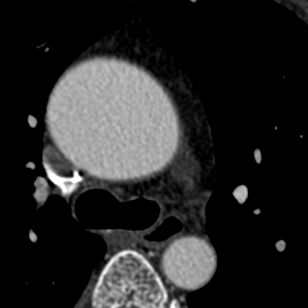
CT angiogram of the chest, axial slice.
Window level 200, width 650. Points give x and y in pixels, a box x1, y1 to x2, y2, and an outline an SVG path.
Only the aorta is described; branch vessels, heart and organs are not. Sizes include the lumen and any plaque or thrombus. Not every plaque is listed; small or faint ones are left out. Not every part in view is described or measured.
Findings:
Ascending aorta outline M92 59H114L133 65L148 74L167 95L178 123V145L170 160L160 170L133 179L97 177L83 168H77L54 141L47 123L50 95L71 68Z: aneurysmal dilatation. Lumen: about 310 HU.
Descending aorta outline M181 238L203 239L215 257L211 274L202 285L194 289L173 283L162 266L164 253L176 239Z: no aneurysm, dissection or stenosis.
Summary:
Aneurysm of the ascending aorta.